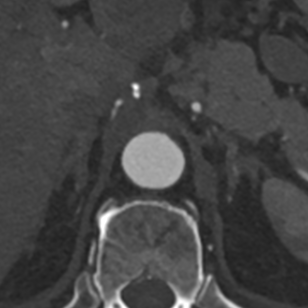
Transverse CT angiography image through the aorta.
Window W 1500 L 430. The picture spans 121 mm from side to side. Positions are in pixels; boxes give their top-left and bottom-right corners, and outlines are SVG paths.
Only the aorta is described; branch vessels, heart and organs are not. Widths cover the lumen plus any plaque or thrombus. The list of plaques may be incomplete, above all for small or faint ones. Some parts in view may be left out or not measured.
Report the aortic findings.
Aorta: x1=122 y1=132 x2=184 y2=189
- finding: single lumen, without aneurysm or stenosis
- size: 25 x 23 mm
- patent lumen: near 640 HU